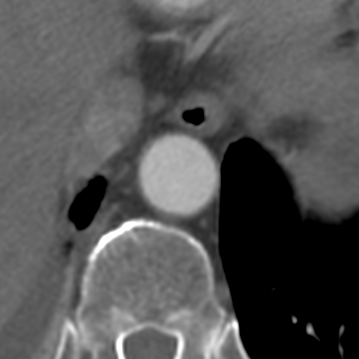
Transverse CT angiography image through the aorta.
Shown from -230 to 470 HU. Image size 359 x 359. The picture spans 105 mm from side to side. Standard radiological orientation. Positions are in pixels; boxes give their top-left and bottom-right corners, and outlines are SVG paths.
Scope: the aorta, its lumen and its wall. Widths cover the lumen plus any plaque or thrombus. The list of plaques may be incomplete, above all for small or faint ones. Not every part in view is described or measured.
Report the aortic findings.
Aorta: x1=143 y1=137 x2=213 y2=210
- finding: not aneurysmal, dissected or narrowed
- size: about 21 mm across